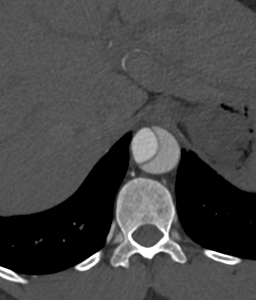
Transverse CT angiogram image through the aorta.
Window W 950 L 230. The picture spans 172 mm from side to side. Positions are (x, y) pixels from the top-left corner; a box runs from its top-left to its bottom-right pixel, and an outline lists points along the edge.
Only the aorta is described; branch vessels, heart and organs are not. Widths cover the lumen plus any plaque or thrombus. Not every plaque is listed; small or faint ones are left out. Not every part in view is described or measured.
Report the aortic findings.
Aorta: (132, 128)-(178, 172)
- finding: dissected, with a true and a false lumen
- size: about 31 mm across
- true lumen: (145, 145), along the right anterior wall
- false lumen: outline (163, 130) (176, 142) (178, 147) (177, 160) (168, 170) (161, 172) (147, 171) (142, 167) (143, 165) (151, 163) (157, 157) (161, 147) (158, 138), along the left posterior wall, about 290 HU